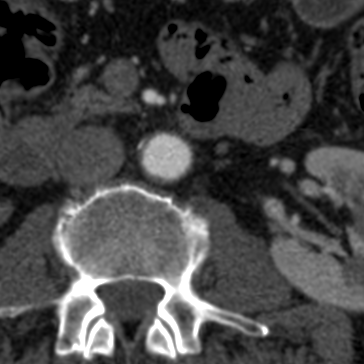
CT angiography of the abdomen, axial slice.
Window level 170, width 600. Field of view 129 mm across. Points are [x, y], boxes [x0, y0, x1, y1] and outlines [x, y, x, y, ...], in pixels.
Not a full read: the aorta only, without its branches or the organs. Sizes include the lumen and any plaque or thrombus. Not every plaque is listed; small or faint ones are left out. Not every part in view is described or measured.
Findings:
Abdominal aorta [144, 134, 192, 180]: no aneurysm, dissection or stenosis, about 17 mm across.
Conclusion:
No aneurysm, dissection or stenosis here.